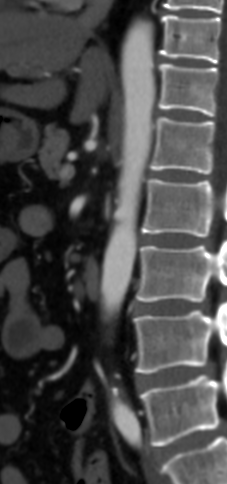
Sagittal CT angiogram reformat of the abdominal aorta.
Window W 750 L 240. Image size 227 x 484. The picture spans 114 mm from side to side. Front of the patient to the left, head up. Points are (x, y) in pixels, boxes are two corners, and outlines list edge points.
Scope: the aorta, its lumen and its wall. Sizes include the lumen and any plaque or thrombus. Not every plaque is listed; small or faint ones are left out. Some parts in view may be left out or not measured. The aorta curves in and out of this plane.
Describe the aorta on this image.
Aorta from the descending thoracic part to the abdominal part outline (138, 23) (149, 25) (150, 28) (153, 101) (150, 110) (149, 147) (138, 185) (133, 224) (134, 255) (128, 283) (119, 303) (108, 306) (102, 290) (103, 267) (107, 249) (118, 224) (114, 215) (120, 205) (121, 179) (124, 171) (126, 98) (122, 65) (129, 33): single lumen, without aneurysm or stenosis, cut off-center by this plane.